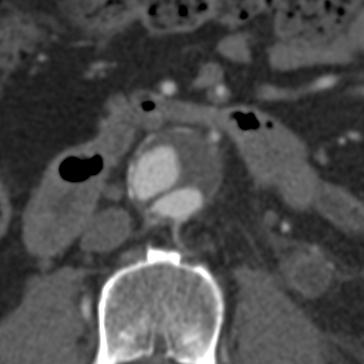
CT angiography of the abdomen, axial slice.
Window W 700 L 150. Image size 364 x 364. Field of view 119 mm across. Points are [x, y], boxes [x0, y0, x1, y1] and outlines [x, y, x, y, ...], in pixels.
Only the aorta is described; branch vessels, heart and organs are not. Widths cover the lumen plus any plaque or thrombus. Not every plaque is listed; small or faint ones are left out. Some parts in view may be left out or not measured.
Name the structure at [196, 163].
Non-calcified wall material in the abdominal aorta.
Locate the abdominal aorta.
[129, 128, 218, 217].
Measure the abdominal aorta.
About 30 mm across.
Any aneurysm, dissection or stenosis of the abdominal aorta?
Aneurysmal.
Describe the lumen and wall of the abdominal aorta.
Lumen: outline [156, 148, 171, 149, 177, 174, 169, 186, 141, 198, 135, 192, 133, 177, 139, 161], on the right side; outline [183, 189, 198, 192, 200, 204, 195, 209, 181, 217, 162, 215, 156, 210, 157, 201], on the posterior side. Non-calcified wall material: outline [162, 128, 174, 128, 183, 134, 193, 130, 214, 148, 218, 159, 218, 184, 205, 203, 201, 202, 197, 190, 189, 188, 163, 196, 152, 207, 142, 203, 156, 191, 169, 187, 178, 174, 170, 147, 156, 147, 138, 162, 132, 161, 135, 149, 152, 132], on the left anterior side.